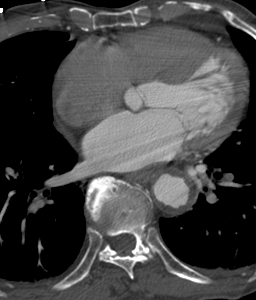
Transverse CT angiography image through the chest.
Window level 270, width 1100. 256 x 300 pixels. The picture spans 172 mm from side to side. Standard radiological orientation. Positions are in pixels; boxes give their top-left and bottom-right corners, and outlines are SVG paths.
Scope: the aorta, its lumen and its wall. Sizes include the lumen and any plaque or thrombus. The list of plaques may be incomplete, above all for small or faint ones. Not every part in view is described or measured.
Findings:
Descending thoracic aorta x1=154 y1=172 x2=190 y2=210: not aneurysmal, dissected or narrowed, measuring 27 by 25 mm. Patent lumen: outline M164 174L171 177L182 178L188 188L185 203L174 207L170 204H165L156 197L154 185Z, about 420 HU. Non-calcified wall material: outline M157 199L165 205H170L174 208L180 205L184 206L178 210H166L156 202Z, on the posterior side; (x=174, y=174), on the anterior side.
Conclusion:
No aneurysm, dissection or stenosis here. Non-calcified plaque or thrombus.